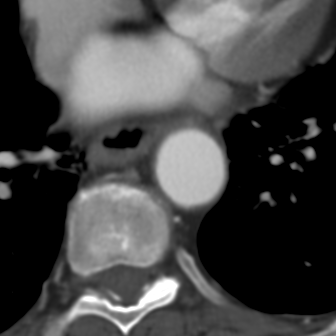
Transverse CT angiogram image through the chest.
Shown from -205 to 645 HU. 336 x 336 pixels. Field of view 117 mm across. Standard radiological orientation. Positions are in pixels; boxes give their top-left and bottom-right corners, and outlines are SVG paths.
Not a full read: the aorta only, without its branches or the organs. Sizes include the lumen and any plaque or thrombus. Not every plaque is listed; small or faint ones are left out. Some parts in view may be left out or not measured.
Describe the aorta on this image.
Descending aorta: outline M184 126H195L207 132L225 158L223 190L219 198L203 210H184L176 206L164 194L155 175L159 145L172 130Z
- finding: single lumen, without aneurysm or stenosis
- size: 30 x 25 mm
- patent lumen: near 430 HU